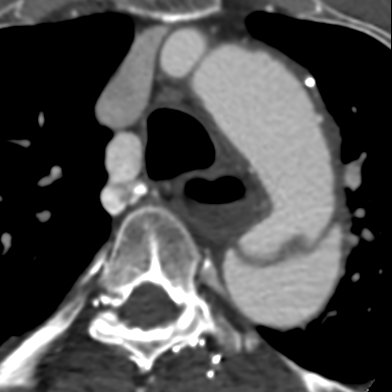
Axial CT angiography image of the upper chest.
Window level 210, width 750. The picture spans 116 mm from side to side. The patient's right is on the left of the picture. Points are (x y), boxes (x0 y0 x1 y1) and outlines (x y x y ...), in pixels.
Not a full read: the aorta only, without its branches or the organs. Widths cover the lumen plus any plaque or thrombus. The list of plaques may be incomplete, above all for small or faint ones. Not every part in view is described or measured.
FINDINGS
Aortic arch (193 42 341 326): partly dissected, cut lengthwise, about 31 mm wide. True lumen: outline (235 47 252 53 261 51 299 82 312 111 321 118 319 129 328 149 332 212 326 225 312 244 302 235 294 235 270 258 251 256 240 243 244 234 272 213 270 194 251 168 250 160 218 126 196 93 223 56), near 350 HU. False lumen: outline (335 226 339 228 339 268 330 291 312 314 291 326 276 326 255 321 236 304 225 280 225 257 229 251 248 266 275 266 289 257 312 252), near 340 HU. Non-calcified wall material: outline (220 131 247 158 251 165 248 170 258 174 256 182 225 147 217 134); outline (264 205 270 205 271 212 247 230 248 219); outline (244 42 271 45 308 79 328 106 339 156 337 197 341 203 341 223 329 229 326 236 322 230 333 213 335 196 329 149 320 129 322 117 313 110 300 82 280 62 262 50 246 50).
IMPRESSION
Dissection in part of the aortic arch.